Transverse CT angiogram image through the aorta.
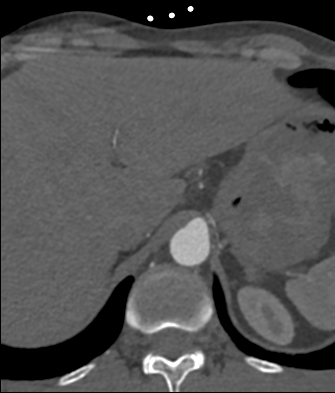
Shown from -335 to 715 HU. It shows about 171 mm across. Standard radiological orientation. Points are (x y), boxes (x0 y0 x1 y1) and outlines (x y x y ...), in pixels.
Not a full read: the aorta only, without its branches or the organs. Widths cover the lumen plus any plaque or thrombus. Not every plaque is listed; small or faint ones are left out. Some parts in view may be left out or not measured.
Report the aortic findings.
[{"segment": "aorta", "location": "outline (189 221 195 221 207 228 209 253 199 264 182 265 170 253 170 240 174 233)", "finding": "single lumen, without aneurysm or stenosis", "size": "24 x 20 mm"}]